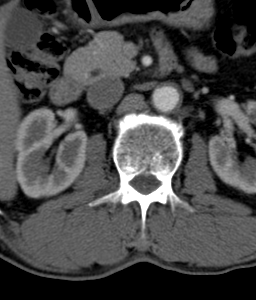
Transverse CT angiography image through the abdomen.
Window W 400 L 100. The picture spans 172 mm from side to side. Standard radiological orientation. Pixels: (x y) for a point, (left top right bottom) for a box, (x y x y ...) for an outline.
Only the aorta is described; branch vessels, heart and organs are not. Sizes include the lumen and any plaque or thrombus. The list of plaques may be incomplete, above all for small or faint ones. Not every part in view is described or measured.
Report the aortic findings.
[{"segment": "abdominal aorta", "location": "outline (162 87 172 87 178 94 178 100 175 105 166 111 162 111 158 108 153 100 154 92)", "finding": "no aneurysm, dissection or stenosis", "size": "17 x 16 mm", "contrast-filled lumen": "near 180 HU"}]